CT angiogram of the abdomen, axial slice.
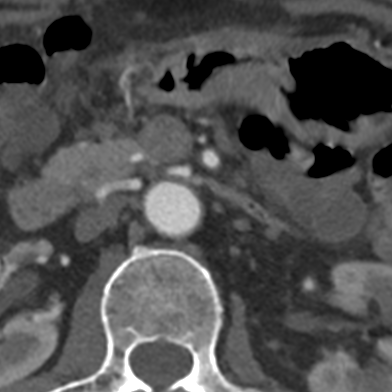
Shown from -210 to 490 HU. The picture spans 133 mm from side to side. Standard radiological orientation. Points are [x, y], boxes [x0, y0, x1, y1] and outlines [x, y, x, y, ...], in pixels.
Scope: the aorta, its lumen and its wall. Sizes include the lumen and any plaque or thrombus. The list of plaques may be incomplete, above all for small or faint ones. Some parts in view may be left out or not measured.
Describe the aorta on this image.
Abdominal aorta outline [158, 184, 184, 186, 198, 202, 198, 218, 187, 231, 165, 232, 149, 220, 145, 197]: not aneurysmal, dissected or narrowed, measuring 19 by 16 mm. Patent lumen: about 320 HU.